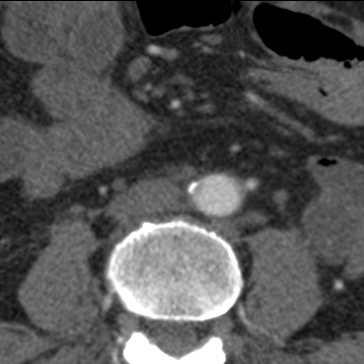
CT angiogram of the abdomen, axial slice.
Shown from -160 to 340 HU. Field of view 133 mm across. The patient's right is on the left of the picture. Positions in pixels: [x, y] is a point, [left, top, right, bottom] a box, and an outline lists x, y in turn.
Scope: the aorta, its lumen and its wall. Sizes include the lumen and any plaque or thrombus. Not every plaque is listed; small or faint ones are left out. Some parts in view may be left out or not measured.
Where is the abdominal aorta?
[189, 176, 238, 213].
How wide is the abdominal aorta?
About 14 mm wide, cut at a slant.
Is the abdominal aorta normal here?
Not aneurysmal, dissected or narrowed.
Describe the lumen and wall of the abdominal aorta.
Contrast-filled lumen: near 190 HU. Calcified plaque: [193, 185], on the right anterior side.